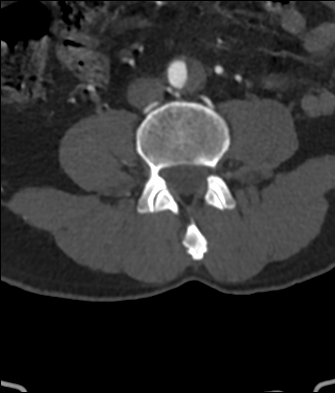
Transverse CT angiography image through the abdomen.
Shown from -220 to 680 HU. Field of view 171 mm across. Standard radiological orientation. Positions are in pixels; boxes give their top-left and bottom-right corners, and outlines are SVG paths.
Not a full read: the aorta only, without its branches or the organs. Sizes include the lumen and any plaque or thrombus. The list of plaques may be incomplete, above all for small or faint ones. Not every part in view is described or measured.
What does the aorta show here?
[{"segment": "abdominal aorta", "location": "x1=168 y1=56 x2=205 y2=91", "finding": "dissection, with two lumens", "size": "19 x 18 mm", "true lumen": "outline M176 60L184 62L186 69V79L180 88L175 87L168 78V68Z, along the right wall, about 480 HU", "false lumen": "outline M184 56L196 58L205 70L203 82L191 91L181 89L187 79L186 64L181 59Z, on the left side, about 60 HU"}]